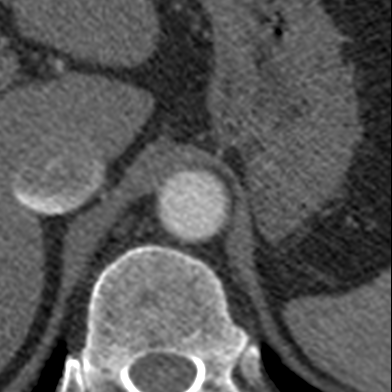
Transverse CT angiogram image through the aorta.
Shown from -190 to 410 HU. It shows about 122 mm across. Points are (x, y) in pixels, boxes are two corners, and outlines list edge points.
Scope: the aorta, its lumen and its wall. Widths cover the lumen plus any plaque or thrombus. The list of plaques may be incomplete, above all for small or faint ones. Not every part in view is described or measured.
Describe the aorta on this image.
Aorta (161, 172)-(223, 238): unremarkable, diameter about 20 mm.